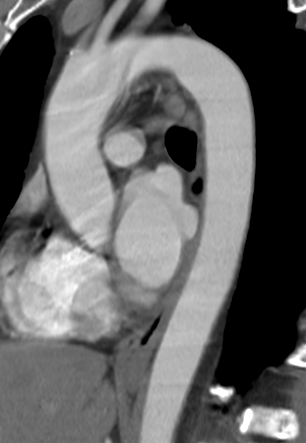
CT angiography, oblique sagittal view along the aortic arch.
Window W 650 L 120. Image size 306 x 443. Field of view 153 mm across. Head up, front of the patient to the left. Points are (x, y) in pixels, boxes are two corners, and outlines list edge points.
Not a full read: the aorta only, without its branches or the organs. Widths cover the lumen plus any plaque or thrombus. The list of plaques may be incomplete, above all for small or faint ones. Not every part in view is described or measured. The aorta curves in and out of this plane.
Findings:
Aorta from the ascending part to the diaphragm outline (159, 37) (204, 42) (231, 62) (247, 95) (252, 161) (233, 271) (169, 442) (141, 442) (154, 363) (204, 229) (204, 114) (166, 66) (140, 71) (121, 87) (96, 137) (118, 205) (108, 226) (71, 226) (57, 202) (45, 146) (48, 105) (67, 67) (96, 47): not aneurysmal, dissected or narrowed, greatest width here about 28 mm.
Conclusion:
No aneurysm, dissection or stenosis here.